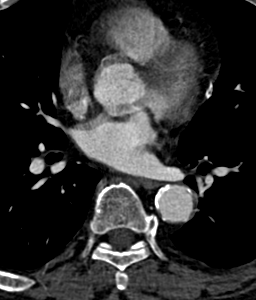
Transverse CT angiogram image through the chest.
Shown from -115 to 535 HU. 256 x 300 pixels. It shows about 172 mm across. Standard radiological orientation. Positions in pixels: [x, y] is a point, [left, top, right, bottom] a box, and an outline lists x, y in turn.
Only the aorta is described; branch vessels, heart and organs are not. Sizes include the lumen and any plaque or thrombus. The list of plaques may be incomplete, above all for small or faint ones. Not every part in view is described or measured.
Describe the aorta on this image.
Descending aorta [154, 183, 198, 227]: not aneurysmal, dissected or narrowed, diameter about 30 mm. Contrast-filled lumen: outline [171, 185, 183, 186, 188, 192, 191, 192, 192, 210, 186, 220, 171, 221, 162, 217, 158, 201], near 300 HU. Non-calcified plaque or thrombus: [193, 214], along the left posterior wall. Wall calcification: [156, 204], along the right anterior wall; [164, 218], on the right posterior side; [189, 190], along the left anterior wall.